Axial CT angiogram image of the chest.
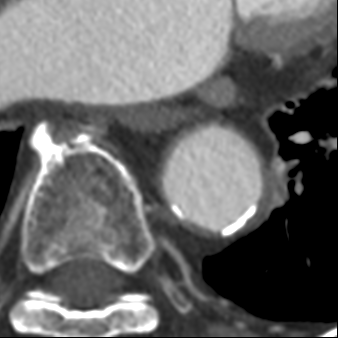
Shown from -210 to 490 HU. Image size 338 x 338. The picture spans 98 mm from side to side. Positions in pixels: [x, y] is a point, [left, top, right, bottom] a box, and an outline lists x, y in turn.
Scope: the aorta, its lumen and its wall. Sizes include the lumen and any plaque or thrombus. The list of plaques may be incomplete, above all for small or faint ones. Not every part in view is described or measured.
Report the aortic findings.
[{"segment": "descending aorta", "location": "[165, 129, 263, 233]", "finding": "single lumen, without aneurysm or stenosis", "size": "measuring 30 by 28 mm", "calcified plaque": "[175, 208], on the right posterior side; [231, 229], on the left posterior side"}]